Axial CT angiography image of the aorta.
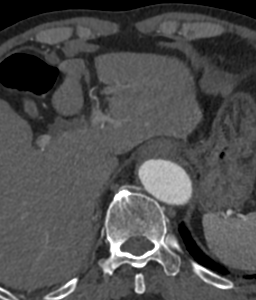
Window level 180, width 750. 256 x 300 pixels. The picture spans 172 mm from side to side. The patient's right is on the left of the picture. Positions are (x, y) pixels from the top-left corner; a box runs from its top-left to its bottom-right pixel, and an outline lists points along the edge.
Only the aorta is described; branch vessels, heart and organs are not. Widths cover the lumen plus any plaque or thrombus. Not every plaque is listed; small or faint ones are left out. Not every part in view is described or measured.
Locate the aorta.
(139, 160)-(191, 203).
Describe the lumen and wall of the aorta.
Patent lumen: near 340 HU.
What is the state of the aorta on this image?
Not aneurysmal, dissected or narrowed.
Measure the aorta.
Short axis about 26 mm (oblique cut).